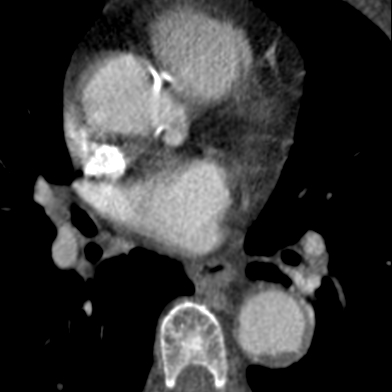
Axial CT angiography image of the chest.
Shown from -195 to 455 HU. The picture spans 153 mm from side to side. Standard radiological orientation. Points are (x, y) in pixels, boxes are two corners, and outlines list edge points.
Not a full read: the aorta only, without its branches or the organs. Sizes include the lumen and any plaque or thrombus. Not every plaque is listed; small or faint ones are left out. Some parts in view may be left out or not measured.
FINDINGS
Proximal ascending aorta (84, 55)-(184, 135): single lumen, without dissection or stenosis; this cut does not show the true width, short axis about 31 mm (oblique cut). Patent lumen: outline (120, 55) (142, 61) (154, 102) (161, 90) (184, 107) (168, 130) (163, 125) (156, 129) (149, 125) (146, 133) (123, 133) (111, 131) (109, 119) (95, 126) (87, 119) (87, 83) (107, 60). Wall calcification: (157, 82), along the left anterior wall; (159, 129), along the left posterior wall.
Descending aorta (236, 288)-(307, 364): not aneurysmal, dissected or narrowed, diameter about 29 mm. Patent lumen: outline (265, 292) (281, 292) (291, 297) (302, 311) (304, 330) (296, 351) (253, 354) (241, 345) (241, 309) (250, 299), near 240 HU. Non-calcified plaque or thrombus: (279, 358), along the posterior wall, about 40 HU.
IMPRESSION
No dissection or stenosis here. Atherosclerosis, with calcified plaque and non-calcified plaque or thrombus.